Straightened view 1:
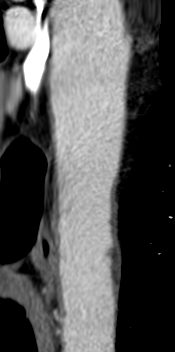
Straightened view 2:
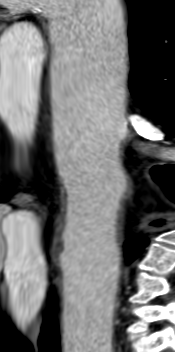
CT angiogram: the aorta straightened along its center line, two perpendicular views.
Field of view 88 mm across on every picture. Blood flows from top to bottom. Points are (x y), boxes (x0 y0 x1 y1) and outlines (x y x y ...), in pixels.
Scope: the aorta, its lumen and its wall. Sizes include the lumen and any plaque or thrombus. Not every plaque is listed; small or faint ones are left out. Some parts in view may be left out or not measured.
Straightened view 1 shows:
Aorta from the ascending part to the descending thoracic part (48 0 130 351): wider than usual, greatest width here about 40 mm. Non-calcified wall material: (58 292); (117 265).
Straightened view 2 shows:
Aorta from the ascending part to the descending thoracic part outline (25 0 122 4 125 112 133 120 119 148 128 187 116 219 124 252 112 351 57 349 64 345 62 291 52 251 61 180 52 140 51 44 41 14 13 4): mild dilatation in the arch and in the descending part, greatest width here about 38 mm. Non-calcified wall material: (58 246). Calcified plaque: (39 10).
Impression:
Mild dilatation of the ascending aorta, aortic arch and descending aorta. Atherosclerosis, with calcified plaque and non-calcified plaque or thrombus.